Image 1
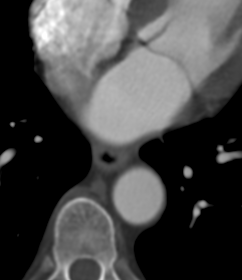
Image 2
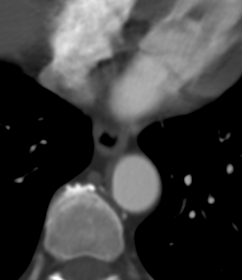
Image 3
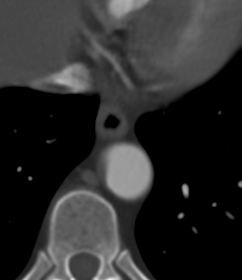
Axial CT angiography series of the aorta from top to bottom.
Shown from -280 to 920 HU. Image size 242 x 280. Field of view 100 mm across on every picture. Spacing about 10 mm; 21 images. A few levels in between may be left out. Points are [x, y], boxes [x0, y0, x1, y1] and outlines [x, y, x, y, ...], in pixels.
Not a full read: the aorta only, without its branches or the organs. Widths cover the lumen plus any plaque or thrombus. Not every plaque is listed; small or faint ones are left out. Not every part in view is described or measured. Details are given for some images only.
Image 2. Descending thoracic aorta [105, 155, 159, 212]: no aneurysm, dissection or stenosis, short axis about 22 mm (oblique cut). Non-calcified plaque or thrombus: [109, 170], on the right anterior side.
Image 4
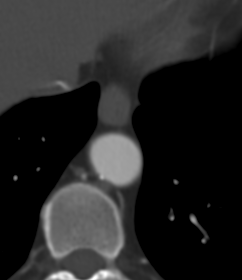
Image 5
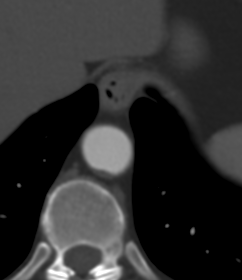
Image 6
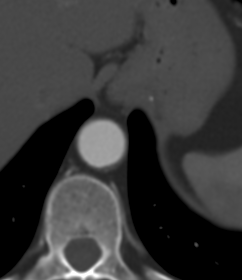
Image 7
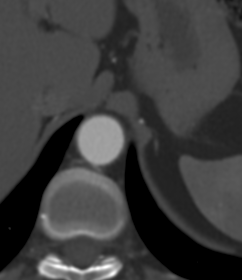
Image 4. Descending thoracic aorta [90, 134, 141, 184]: no aneurysm, dissection or stenosis, diameter about 22 mm.
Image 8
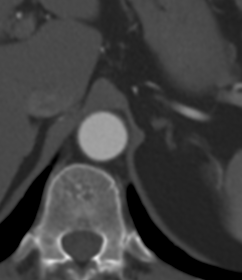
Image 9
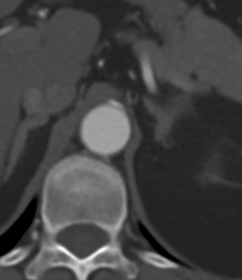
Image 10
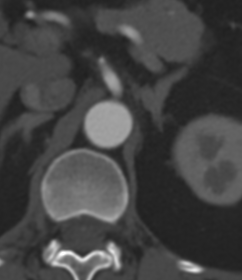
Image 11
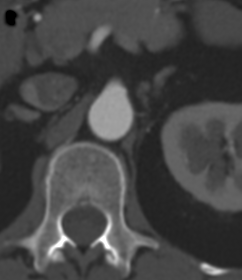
Image 9. Aorta [80, 101, 130, 155]: not aneurysmal, dissected or narrowed, about 22 mm across.
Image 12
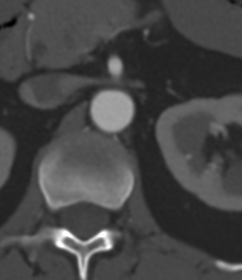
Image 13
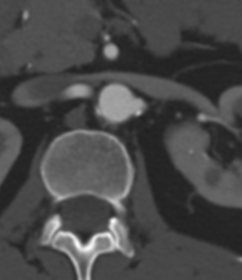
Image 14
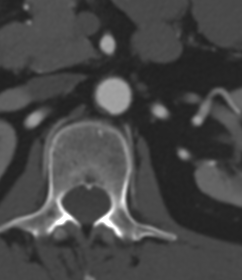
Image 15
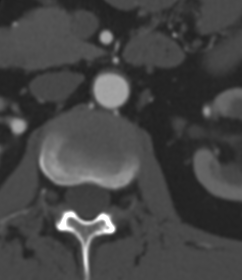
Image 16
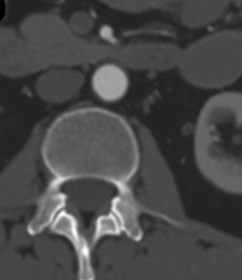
Image 16. Abdominal aorta [92, 64, 126, 100]: single lumen, without aneurysm or stenosis, 16 x 14 mm.
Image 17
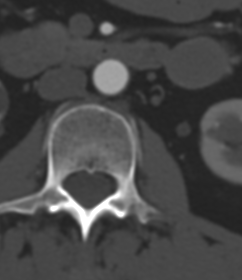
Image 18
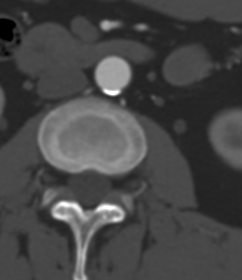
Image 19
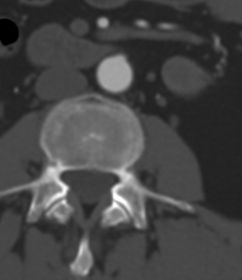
Image 17. Abdominal aorta [93, 59, 128, 94]: no aneurysm, dissection or stenosis, diameter about 15 mm.
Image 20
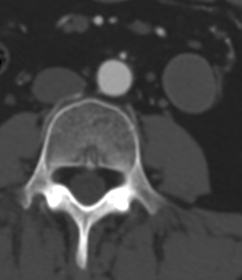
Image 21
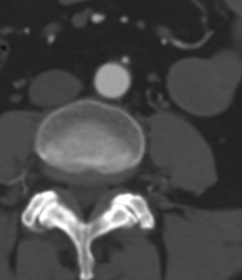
Image 20. Abdominal aorta [97, 61, 131, 95]: single lumen, without aneurysm or stenosis, about 15 mm across.
Impression:
No aneurysm, dissection or stenosis on these images. Atherosclerosis, with calcified plaque and non-calcified plaque or thrombus.